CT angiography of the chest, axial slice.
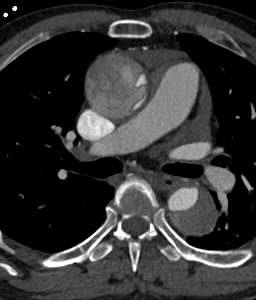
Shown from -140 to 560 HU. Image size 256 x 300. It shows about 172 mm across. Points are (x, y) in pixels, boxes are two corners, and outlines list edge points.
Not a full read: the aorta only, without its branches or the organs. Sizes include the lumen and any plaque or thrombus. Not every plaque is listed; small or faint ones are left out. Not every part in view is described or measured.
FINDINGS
Ascending aorta (86, 55)-(146, 118): dissection, 43 x 41 mm. True lumen: (100, 103), along the right posterior wall, near 190 HU. False lumen: outline (111, 55) (126, 56) (135, 61) (140, 68) (136, 69) (121, 62) (115, 65) (113, 61) (111, 66) (121, 75) (120, 83) (116, 86) (117, 94) (111, 93) (108, 98) (105, 92) (99, 91) (94, 98) (86, 89) (87, 75) (97, 61), on the right anterior side; outline (122, 87) (126, 90) (125, 93) (128, 96) (122, 101) (120, 99) (125, 95) (120, 91), on the left posterior side.
Descending thoracic aorta (169, 185)-(218, 234): dissected, with a true and a false lumen, measuring 36 by 31 mm. True lumen: outline (194, 187) (197, 190) (197, 196) (192, 205) (186, 209) (172, 210) (169, 208) (169, 199) (177, 190), on the right anterior side, about 340 HU. False lumen: (201, 217), on the left posterior side, about 80 HU.
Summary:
Dissection of the ascending aorta and descending thoracic aorta. The ascending aorta is involved: Stanford type A.